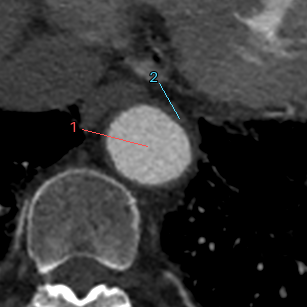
Axial CT angiography image of the aorta.
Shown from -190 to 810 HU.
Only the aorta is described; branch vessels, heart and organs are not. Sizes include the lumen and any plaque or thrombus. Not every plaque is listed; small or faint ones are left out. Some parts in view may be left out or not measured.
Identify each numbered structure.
1. Lumen of the aorta.
2. Non-calcified wall material in the aorta.
No aneurysm, dissection or stenosis here. Atherosclerosis, with non-calcified plaque or thrombus.